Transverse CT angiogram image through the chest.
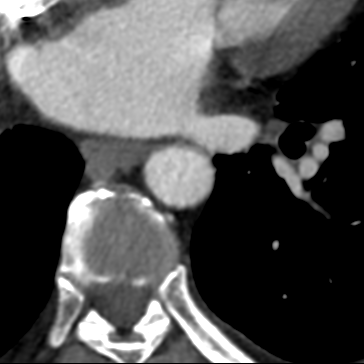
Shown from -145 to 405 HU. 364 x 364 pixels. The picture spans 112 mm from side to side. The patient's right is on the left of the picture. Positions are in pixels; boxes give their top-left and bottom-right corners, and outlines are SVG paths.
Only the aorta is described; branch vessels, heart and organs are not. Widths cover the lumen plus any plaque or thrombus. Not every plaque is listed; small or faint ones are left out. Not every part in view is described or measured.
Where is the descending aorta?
x1=147 y1=146 x2=207 y2=204.
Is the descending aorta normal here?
Unremarkable.
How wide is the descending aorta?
19 x 18 mm.
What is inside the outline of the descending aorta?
Patent lumen: about 270 HU.